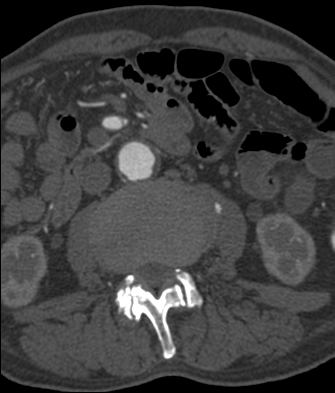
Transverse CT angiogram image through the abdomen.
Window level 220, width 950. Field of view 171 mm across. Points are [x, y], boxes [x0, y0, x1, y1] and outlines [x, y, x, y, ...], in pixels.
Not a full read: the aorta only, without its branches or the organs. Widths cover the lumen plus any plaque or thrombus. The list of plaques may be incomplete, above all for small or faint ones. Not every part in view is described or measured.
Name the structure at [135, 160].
Lumen of the abdominal aorta.
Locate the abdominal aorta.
Outline [130, 143, 142, 144, 151, 152, 151, 172, 146, 177, 129, 178, 119, 168, 119, 154].
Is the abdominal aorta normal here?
Single lumen, without aneurysm or stenosis.
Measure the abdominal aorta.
Measuring 19 by 17 mm.
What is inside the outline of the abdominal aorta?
Lumen: near 400 HU.